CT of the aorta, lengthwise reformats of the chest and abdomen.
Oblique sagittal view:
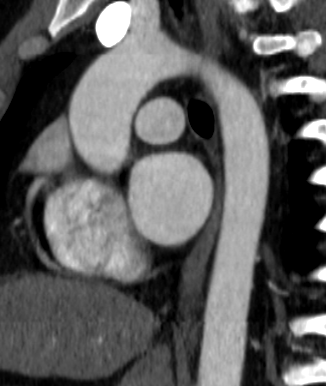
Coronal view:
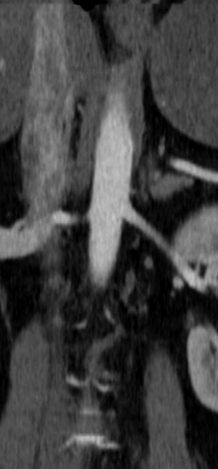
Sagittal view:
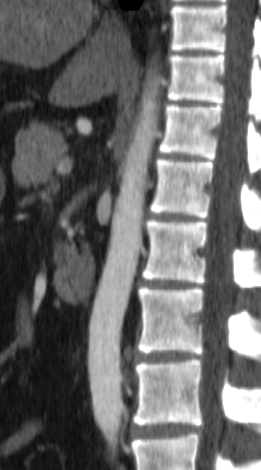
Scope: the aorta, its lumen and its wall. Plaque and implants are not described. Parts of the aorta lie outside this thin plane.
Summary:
This is an arterial-phase CT angiogram. The aortic blood measures about 290 HU. Normal aorta of an adult under 30.